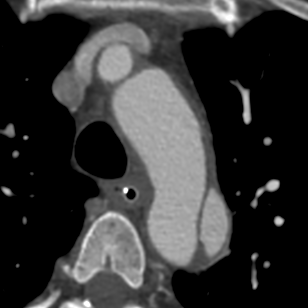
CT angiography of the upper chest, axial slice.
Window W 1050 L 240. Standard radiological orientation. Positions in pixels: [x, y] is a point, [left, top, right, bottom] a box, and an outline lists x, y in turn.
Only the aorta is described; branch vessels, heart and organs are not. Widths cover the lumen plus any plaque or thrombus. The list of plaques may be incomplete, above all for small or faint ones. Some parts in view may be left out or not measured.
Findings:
Aortic arch outline [109, 43, 126, 45, 137, 68, 162, 70, 197, 119, 204, 178, 226, 211, 226, 240, 212, 256, 199, 253, 189, 263, 176, 265, 152, 244, 148, 211, 154, 201, 154, 186, 113, 113, 111, 86, 97, 70]: partly dissected. True lumen: near 400 HU. False lumen: outline [211, 189, 222, 200, 226, 216, 224, 242, 212, 256, 207, 253, 211, 230, 202, 216], near 360 HU. Non-calcified wall material: [200, 249].
Impression:
Dissection in part of the aortic arch.